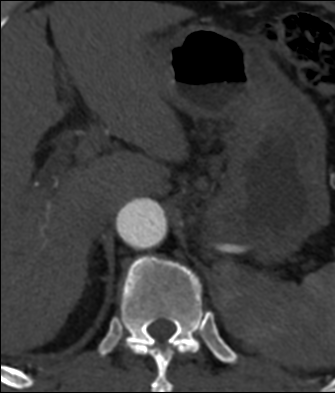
Axial CT angiography image of the aorta.
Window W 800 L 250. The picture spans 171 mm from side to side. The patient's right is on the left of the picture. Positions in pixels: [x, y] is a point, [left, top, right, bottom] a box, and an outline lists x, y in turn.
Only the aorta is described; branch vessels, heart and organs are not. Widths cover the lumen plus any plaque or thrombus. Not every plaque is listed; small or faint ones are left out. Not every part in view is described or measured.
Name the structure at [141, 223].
Lumen of the aorta.
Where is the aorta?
[117, 199, 165, 247].
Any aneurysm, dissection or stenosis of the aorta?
Not aneurysmal, dissected or narrowed.
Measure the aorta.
26 x 25 mm.
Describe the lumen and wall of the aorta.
Lumen: about 380 HU.